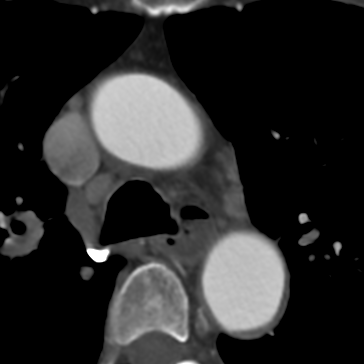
CT angiography of the chest, axial slice.
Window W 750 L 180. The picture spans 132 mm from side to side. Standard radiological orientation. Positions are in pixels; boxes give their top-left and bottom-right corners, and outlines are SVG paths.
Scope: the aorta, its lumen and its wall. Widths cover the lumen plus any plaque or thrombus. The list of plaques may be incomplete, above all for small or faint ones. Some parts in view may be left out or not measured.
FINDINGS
Ascending aorta outline M123 74L156 77L187 102L200 124V146L190 160L175 167H146L118 158L99 141L92 123L94 94L107 79Z: no aneurysm, dissection or stenosis, short axis about 32 mm (oblique cut).
Descending thoracic aorta outline M232 233H250L264 238L276 250L283 265V291L276 312L266 324L249 330H227L214 317L203 293V272L208 253L222 238Z: not aneurysmal, dissected or narrowed, about 29 mm wide, cut at a slant.
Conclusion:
No aneurysm, dissection or stenosis here.